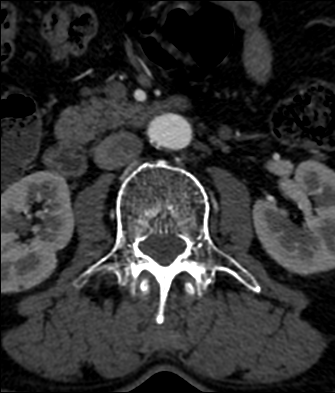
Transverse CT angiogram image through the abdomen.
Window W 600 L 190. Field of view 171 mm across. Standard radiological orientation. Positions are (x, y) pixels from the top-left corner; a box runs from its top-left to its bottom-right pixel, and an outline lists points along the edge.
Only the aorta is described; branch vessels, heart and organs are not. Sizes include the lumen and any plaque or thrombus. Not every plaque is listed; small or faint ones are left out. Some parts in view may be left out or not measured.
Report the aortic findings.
Abdominal aorta (149, 115)-(190, 147): no aneurysm, dissection or stenosis, short axis about 17 mm (oblique cut).